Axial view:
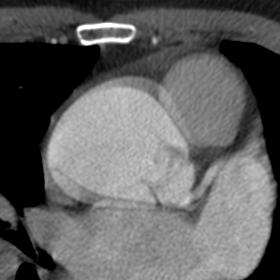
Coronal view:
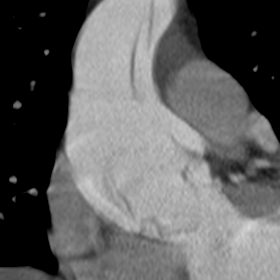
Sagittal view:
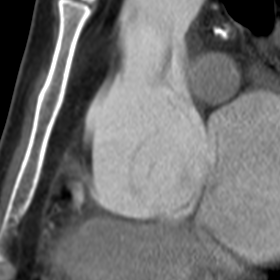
CT angiogram close-ups of the aorta: axial, coronal and sagittal.
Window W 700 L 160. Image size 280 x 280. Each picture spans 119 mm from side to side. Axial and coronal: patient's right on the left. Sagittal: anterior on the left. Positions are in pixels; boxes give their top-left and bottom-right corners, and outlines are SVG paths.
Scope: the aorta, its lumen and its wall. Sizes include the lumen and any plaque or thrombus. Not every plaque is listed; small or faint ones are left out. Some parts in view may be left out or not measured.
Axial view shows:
Ascending aorta outline M100 87H129L147 94L165 112L171 125L179 131L192 169L188 185L190 199L185 205L157 202L128 207L122 200L100 196L92 189L81 186L62 188L51 178L48 169V143L57 123L76 102Z: aneurysm, about 49 mm wide, cut at a slant.
Summary:
Aneurysm of the ascending aorta.